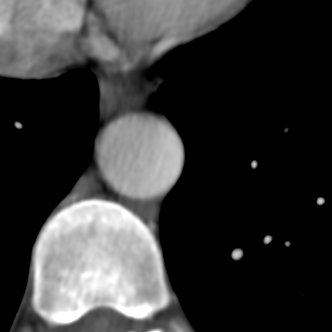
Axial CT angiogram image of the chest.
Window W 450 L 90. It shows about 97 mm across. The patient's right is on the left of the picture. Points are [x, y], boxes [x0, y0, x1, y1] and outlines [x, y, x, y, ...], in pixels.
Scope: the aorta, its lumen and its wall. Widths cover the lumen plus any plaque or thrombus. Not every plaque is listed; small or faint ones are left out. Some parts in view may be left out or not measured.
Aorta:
Descending aorta outline [122, 117, 163, 122, 180, 141, 180, 173, 164, 192, 154, 197, 129, 197, 105, 178, 100, 146, 107, 130]: single lumen, without aneurysm or stenosis, diameter about 24 mm.
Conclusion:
No aneurysm, dissection or stenosis here.